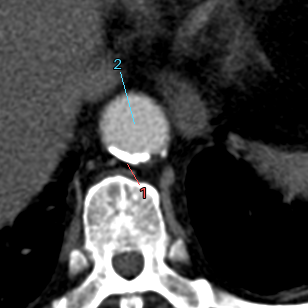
Transverse CT angiogram image through the chest.
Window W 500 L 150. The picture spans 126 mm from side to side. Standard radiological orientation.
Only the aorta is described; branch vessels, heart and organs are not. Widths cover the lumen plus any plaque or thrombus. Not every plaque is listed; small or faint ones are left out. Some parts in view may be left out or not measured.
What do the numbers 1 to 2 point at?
1. Calcified plaque in the descending aorta.
2. Contrast-filled lumen of the descending aorta.
No aneurysm, dissection or stenosis here. Calcified plaque.